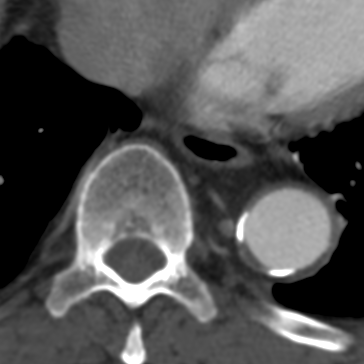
CT angiography of the chest, axial slice.
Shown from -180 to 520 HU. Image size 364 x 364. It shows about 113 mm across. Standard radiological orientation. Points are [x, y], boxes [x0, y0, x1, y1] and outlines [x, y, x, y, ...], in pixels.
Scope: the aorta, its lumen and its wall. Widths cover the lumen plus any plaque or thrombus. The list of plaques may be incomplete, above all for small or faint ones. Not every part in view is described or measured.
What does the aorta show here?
Descending thoracic aorta [234, 187, 339, 278]: mildly dilated, diameter about 31 mm. Contrast-filled lumen: [287, 229], near 280 HU. Non-calcified plaque or thrombus: outline [245, 243, 261, 260, 256, 269, 241, 252], on the right posterior side; outline [302, 187, 319, 193, 337, 213, 339, 245, 319, 272, 297, 278, 298, 270, 325, 250, 329, 235, 325, 209, 303, 194], on the left side. Wall calcification: [239, 233], along the right wall; [281, 273], along the posterior wall.